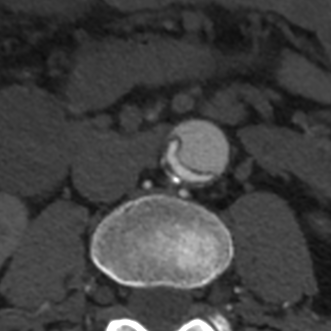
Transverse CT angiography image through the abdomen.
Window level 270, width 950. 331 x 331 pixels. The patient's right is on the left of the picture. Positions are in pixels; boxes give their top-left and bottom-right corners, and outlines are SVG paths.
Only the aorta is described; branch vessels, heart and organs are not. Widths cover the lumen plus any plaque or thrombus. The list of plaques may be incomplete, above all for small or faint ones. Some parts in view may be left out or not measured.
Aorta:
Abdominal aorta x1=161 y1=120 x2=229 y2=188: dissection. True lumen: outline M170 143H175L177 150L181 149L196 162V167L190 169L193 173L201 175L207 171L211 178L194 182L177 177L165 156Z, on the right posterior side. False lumen: (x=200, y=138), along the left anterior wall, about 280 HU. Calcified plaque: (x=176, y=179), along the right posterior wall.
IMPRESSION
Dissection of the abdominal aorta. Aortic wall calcification.